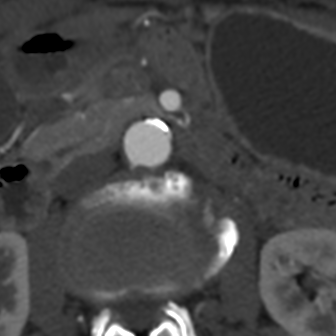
Axial CT angiogram image of the abdomen.
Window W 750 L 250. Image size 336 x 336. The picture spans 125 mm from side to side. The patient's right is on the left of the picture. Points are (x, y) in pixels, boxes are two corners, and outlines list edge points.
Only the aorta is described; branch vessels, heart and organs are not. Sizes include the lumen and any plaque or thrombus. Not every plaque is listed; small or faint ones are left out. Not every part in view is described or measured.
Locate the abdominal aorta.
(126, 120)-(168, 164).
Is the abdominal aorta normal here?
Not aneurysmal, dissected or narrowed.
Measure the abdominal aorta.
About 17 mm across.
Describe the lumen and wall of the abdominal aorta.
Contrast-filled lumen: near 360 HU. Calcified plaque: (162, 125), along the left anterior wall.